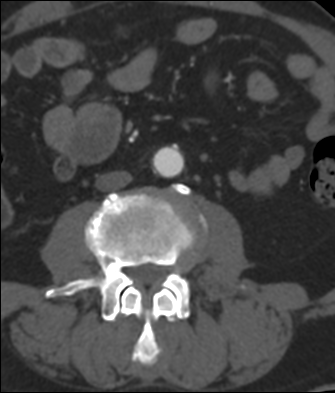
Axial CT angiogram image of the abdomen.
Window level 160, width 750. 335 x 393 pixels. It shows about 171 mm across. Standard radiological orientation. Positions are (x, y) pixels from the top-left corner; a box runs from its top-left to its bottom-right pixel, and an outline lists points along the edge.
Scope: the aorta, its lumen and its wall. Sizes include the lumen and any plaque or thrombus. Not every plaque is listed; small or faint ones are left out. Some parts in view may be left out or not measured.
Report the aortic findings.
Abdominal aorta outline (162, 149) (174, 149) (180, 156) (181, 167) (173, 175) (164, 175) (156, 168) (155, 157): no aneurysm, dissection or stenosis, diameter about 14 mm.